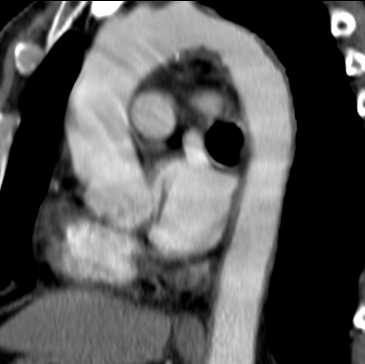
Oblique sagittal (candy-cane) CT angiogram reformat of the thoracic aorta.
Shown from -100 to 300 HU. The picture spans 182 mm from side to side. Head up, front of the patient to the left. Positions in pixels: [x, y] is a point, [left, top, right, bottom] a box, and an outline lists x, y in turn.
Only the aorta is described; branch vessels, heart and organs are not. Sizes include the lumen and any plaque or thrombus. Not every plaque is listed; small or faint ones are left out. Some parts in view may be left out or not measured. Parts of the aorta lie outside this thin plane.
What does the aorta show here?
Aorta from the ascending part to the diaphragm [67, 1, 297, 363]: not aneurysmal, dissected or narrowed, greatest width here about 32 mm. Non-calcified wall material: outline [255, 35, 260, 35, 269, 45, 276, 56, 275, 61, 264, 54, 255, 40]; outline [273, 243, 277, 245, 276, 259, 267, 276, 268, 286, 264, 288, 265, 268]; outline [290, 100, 294, 103, 293, 114, 297, 137, 292, 168, 288, 170, 291, 144].